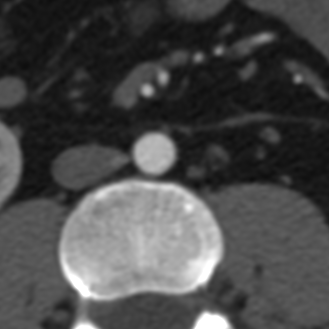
Axial CT angiogram image of the abdomen.
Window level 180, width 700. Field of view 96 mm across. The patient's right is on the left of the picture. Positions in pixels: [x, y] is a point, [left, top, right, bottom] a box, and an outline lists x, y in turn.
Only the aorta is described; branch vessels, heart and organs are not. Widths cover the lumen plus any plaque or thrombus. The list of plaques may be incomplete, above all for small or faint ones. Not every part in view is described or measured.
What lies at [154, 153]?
Lumen of the abdominal aorta.
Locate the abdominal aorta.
Outline [148, 134, 161, 134, 171, 144, 171, 161, 159, 173, 148, 173, 136, 161, 136, 144].
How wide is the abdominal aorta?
Diameter about 11 mm.
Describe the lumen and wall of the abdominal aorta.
Lumen: about 320 HU.
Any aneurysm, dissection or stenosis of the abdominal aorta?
Unremarkable.